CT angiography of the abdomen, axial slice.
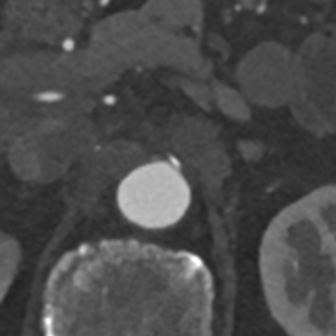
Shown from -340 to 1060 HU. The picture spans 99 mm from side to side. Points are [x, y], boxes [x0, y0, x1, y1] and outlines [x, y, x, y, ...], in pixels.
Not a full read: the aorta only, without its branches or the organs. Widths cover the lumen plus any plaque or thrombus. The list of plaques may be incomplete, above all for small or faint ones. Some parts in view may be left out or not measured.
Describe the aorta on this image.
Abdominal aorta: [116, 153, 190, 229]
- finding: single lumen, without aneurysm or stenosis
- size: 24 x 20 mm
- lumen: about 650 HU